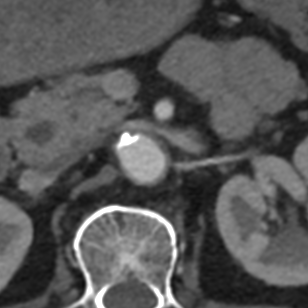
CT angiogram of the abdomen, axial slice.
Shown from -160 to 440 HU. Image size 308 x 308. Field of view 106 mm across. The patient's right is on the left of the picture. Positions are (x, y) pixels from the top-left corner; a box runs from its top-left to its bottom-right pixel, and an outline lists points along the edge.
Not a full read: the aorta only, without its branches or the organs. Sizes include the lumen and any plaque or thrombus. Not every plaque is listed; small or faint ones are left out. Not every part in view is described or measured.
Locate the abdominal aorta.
(123, 133)-(163, 180).
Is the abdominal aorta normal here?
No aneurysm, dissection or stenosis.
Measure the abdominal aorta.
About 13 mm wide, cut at a slant.
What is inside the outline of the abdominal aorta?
Patent lumen: near 240 HU. Calcified plaque: (129, 139), on the anterior side.